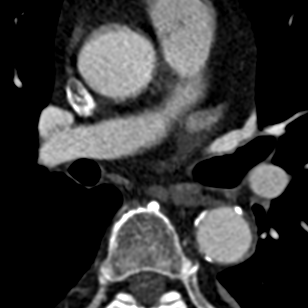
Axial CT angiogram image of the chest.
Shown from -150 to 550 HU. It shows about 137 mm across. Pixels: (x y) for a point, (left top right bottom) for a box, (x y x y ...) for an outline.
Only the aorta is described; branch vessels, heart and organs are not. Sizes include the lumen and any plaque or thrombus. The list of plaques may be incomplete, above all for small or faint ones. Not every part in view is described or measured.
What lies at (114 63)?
Contrast-filled lumen of the ascending aorta.
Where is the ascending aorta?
(78 27 154 97).
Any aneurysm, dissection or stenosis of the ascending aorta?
Not aneurysmal, dissected or narrowed.
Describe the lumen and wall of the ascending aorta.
Contrast-filled lumen: about 330 HU.
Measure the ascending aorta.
34 x 31 mm.
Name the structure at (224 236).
Contrast-filled lumen of the descending aorta.
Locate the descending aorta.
(193 204 253 262).
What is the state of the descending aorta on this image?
Not aneurysmal, dissected or narrowed.
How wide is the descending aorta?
Diameter about 27 mm.
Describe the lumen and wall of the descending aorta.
Contrast-filled lumen: near 310 HU. Calcified plaque: (197 221), on the right anterior side; (208 258), on the right posterior side; (238 210), along the left anterior wall.